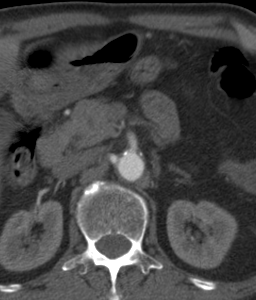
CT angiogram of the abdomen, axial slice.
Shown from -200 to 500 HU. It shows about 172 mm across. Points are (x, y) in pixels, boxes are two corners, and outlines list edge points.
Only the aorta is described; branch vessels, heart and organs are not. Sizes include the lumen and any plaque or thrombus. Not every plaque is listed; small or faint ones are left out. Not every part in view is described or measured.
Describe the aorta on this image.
[{"segment": "abdominal aorta", "location": "(115, 152)-(143, 180)", "finding": "no aneurysm, dissection or stenosis", "size": "diameter about 19 mm", "wall calcification": "(125, 153), along the anterior wall"}]